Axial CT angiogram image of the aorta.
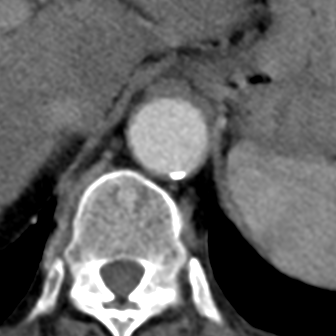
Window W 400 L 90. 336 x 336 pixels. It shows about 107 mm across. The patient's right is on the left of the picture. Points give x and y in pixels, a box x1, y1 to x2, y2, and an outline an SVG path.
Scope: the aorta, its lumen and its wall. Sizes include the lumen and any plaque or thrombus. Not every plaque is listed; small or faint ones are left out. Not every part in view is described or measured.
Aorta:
Aorta x1=129 y1=99 x2=206 y2=180: single lumen, without aneurysm or stenosis, diameter about 25 mm. Contrast-filled lumen: about 180 HU. Calcified plaque: (x=178, y=175), on the posterior side.
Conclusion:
No aneurysm, dissection or stenosis here. Atherosclerosis, with aortic wall calcification.